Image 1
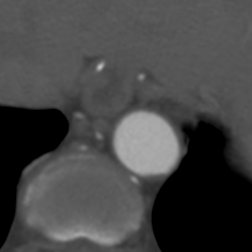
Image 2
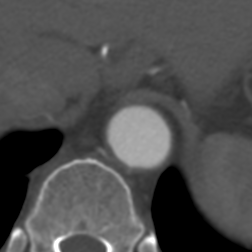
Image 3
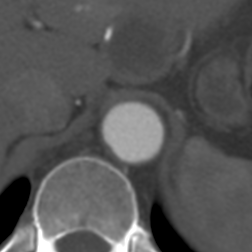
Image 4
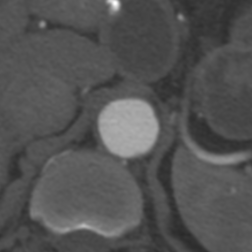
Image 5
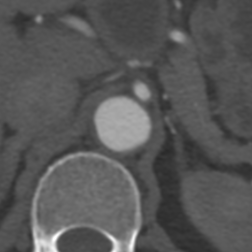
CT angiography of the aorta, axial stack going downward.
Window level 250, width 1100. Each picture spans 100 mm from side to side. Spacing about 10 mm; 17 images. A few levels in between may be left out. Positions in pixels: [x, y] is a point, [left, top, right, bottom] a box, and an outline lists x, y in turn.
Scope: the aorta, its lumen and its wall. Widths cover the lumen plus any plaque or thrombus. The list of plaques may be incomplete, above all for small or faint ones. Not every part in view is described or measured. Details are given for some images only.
Image 4. Aorta outline [123, 99, 144, 101, 154, 113, 157, 133, 145, 152, 135, 155, 115, 154, 102, 140, 99, 116, 111, 102]: no aneurysm, dissection or stenosis, measuring 24 by 23 mm.
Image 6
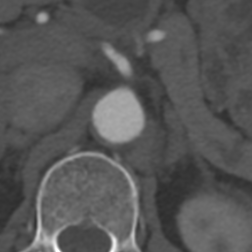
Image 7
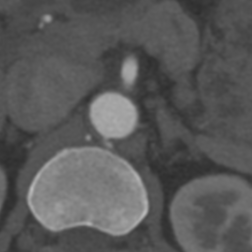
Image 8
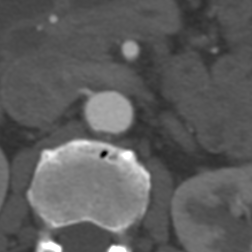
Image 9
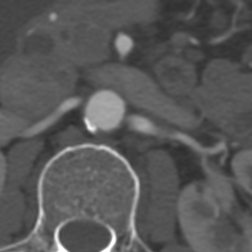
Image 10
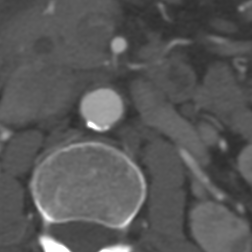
Image 8. Abdominal aorta outline [99, 92, 116, 92, 128, 102, 130, 121, 123, 130, 96, 130, 87, 120, 85, 107, 89, 99]: no aneurysm, dissection or stenosis, 19 x 16 mm.
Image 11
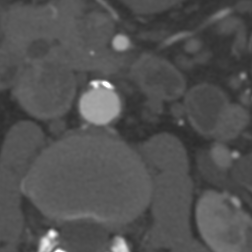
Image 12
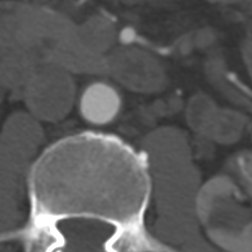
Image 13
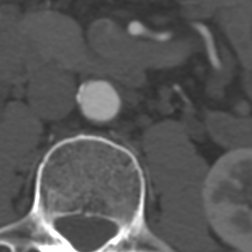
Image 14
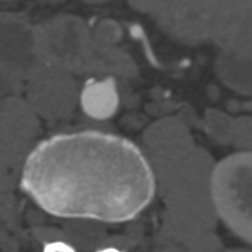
Image 14. Abdominal aorta outline [87, 82, 110, 82, 115, 87, 117, 104, 106, 117, 93, 117, 84, 110, 82, 93]: single lumen, without aneurysm or stenosis, about 15 mm across.
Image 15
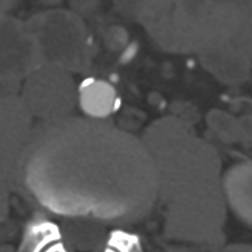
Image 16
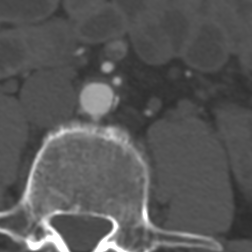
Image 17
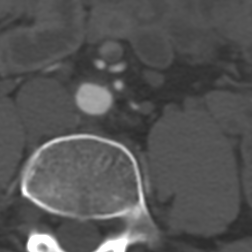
Image 15. Abdominal aorta outline [86, 77, 106, 82, 120, 98, 120, 106, 106, 115, 87, 113, 80, 104, 79, 95, 79, 84]: no aneurysm, dissection or stenosis, about 14 mm wide, cut at a slant. Patent lumen: [97, 99]. Calcified plaque: [86, 82], along the right anterior wall; [117, 103], along the left wall.
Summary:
No aneurysm, dissection or stenosis on these images. Atherosclerosis, with calcified plaque.